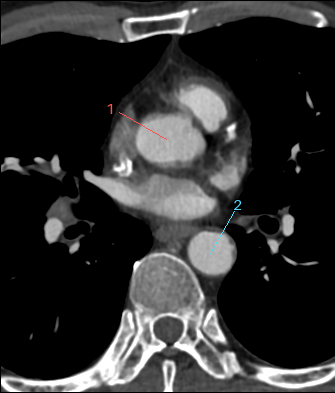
Transverse CT angiography image through the chest.
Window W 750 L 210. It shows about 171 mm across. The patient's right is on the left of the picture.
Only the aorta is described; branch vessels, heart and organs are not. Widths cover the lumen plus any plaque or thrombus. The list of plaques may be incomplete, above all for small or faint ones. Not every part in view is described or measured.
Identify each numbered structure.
1. Contrast-filled lumen of the proximal ascending aorta.
2. Contrast-filled lumen of the descending thoracic aorta.
No aneurysm, dissection or stenosis here.